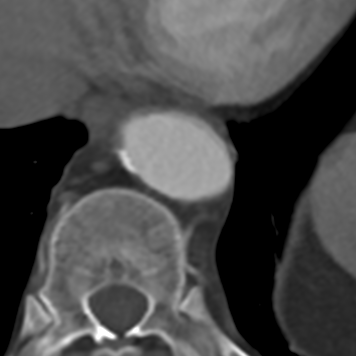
Axial CT angiogram image of the aorta.
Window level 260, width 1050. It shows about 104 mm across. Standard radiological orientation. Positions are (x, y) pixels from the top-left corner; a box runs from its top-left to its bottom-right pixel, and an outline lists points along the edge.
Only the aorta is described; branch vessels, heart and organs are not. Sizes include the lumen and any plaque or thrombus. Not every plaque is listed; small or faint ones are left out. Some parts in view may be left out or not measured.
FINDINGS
Aorta (121, 114)-(230, 200): single lumen, without dissection or stenosis; this cut does not show the true width, about 24 mm wide, cut at a slant. Calcified plaque: (126, 160), along the right wall.
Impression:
No dissection or stenosis here. Atherosclerosis, with calcified plaque.